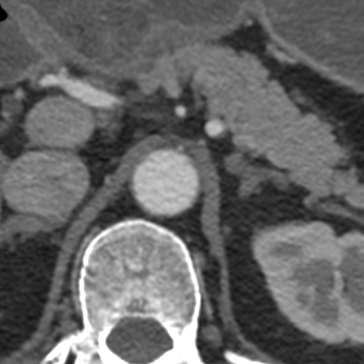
Axial CT angiogram image of the aorta.
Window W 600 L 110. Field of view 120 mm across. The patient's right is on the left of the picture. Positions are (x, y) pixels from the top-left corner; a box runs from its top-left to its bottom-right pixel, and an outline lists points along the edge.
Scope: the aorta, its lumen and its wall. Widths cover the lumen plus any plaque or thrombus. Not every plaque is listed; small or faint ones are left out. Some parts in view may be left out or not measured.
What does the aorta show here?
Aorta: (134, 152)-(196, 212)
- finding: no aneurysm, dissection or stenosis
- size: measuring 20 by 20 mm
- lumen: near 240 HU